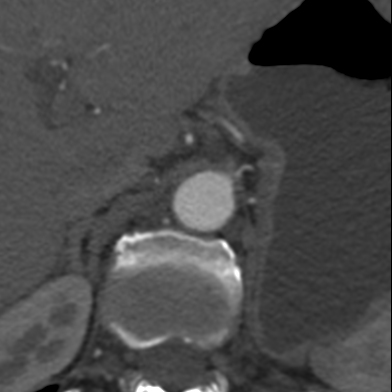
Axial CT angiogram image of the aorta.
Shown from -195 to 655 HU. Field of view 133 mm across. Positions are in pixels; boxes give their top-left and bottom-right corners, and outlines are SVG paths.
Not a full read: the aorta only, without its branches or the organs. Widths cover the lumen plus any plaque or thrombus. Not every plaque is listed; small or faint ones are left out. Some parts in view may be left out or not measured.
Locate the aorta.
x1=175 y1=174 x2=231 y2=228.
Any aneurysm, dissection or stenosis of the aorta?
Single lumen, without aneurysm or stenosis.
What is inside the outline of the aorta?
Lumen: about 320 HU.
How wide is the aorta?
Diameter about 19 mm.